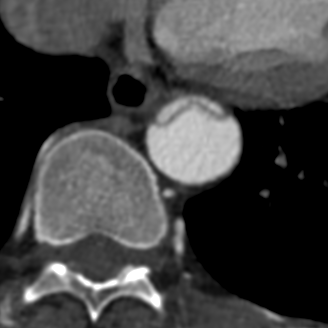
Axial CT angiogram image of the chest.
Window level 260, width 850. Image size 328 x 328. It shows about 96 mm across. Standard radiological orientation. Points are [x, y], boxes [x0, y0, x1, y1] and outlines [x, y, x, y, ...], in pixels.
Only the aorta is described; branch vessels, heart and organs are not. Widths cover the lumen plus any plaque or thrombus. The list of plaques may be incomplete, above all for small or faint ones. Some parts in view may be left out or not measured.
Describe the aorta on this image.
Descending aorta: outline [179, 98, 210, 100, 238, 126, 236, 160, 212, 180, 176, 180, 149, 156, 147, 130]
- finding: dissection, with two lumens
- size: diameter about 26 mm
- true lumen: outline [179, 98, 190, 98, 190, 106, 159, 120, 158, 115], on the right anterior side; [212, 107], on the left anterior side
- false lumen: outline [186, 107, 201, 107, 218, 118, 232, 118, 238, 126, 236, 160, 212, 180, 176, 180, 149, 156, 147, 130, 159, 121, 169, 123], about 480 HU